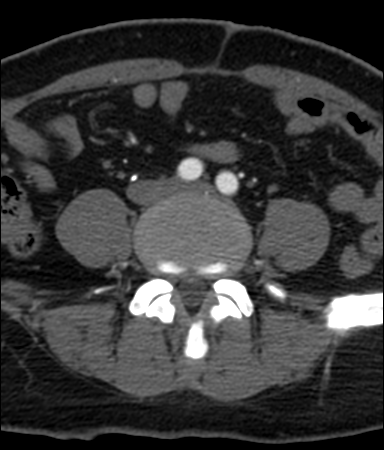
CT angiography of the lower abdomen, axial slice.
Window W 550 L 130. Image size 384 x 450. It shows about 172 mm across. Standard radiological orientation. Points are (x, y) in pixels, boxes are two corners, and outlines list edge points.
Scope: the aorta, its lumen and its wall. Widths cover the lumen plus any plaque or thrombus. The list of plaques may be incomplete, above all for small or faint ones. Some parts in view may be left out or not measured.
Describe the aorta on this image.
Right iliac artery outline (186, 159) (197, 159) (200, 162) (201, 172) (194, 179) (185, 179) (179, 175) (179, 166): no aneurysm, dissection or stenosis, short axis about 9 mm (oblique cut). Contrast-filled lumen: about 290 HU.
Left iliac artery outline (220, 173) (230, 173) (236, 179) (236, 188) (232, 192) (222, 192) (218, 188): single lumen, without aneurysm or stenosis, short axis about 8 mm (oblique cut). Contrast-filled lumen: near 290 HU.